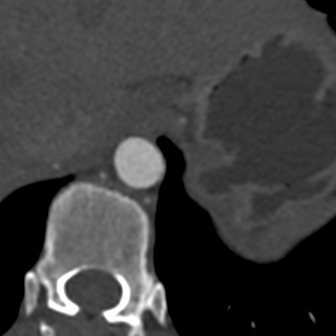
Transverse CT angiogram image through the aorta.
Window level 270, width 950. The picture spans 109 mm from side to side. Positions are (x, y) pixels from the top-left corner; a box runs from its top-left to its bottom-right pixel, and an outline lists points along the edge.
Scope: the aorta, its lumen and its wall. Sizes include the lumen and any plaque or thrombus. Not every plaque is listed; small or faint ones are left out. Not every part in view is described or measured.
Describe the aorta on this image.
Aorta (118, 140)-(160, 184): unremarkable, about 15 mm across.